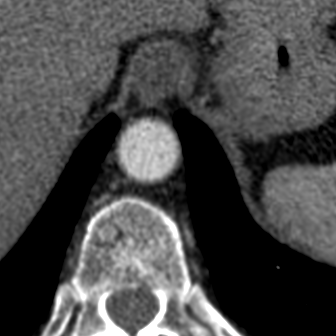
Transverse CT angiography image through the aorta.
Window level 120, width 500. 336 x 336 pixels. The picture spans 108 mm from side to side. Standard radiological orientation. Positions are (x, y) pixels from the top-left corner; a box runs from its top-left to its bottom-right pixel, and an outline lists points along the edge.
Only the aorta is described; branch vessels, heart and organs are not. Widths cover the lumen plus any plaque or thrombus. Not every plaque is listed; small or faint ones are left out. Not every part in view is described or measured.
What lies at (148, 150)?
Patent lumen of the aorta.
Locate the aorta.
(117, 116)-(181, 180).
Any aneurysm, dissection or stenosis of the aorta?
Single lumen, without aneurysm or stenosis.
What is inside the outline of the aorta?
Patent lumen: outline (141, 120) (164, 125) (176, 143) (177, 157) (160, 178) (132, 176) (119, 156) (121, 138) (129, 127), near 240 HU.
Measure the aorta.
Diameter about 21 mm.